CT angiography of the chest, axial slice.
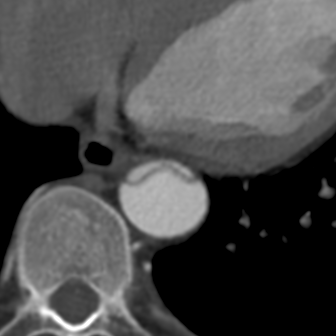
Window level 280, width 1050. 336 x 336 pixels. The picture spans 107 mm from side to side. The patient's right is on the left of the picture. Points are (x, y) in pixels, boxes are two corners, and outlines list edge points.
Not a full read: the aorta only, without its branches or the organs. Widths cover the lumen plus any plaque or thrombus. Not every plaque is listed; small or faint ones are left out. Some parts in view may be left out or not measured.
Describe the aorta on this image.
[{"segment": "descending aorta", "location": "(120, 160)-(206, 235)", "finding": "dissection, with two lumens", "size": "28 x 24 mm", "true lumen": "(152, 169), along the anterior wall", "false lumen": "outline (159, 171) (167, 171) (184, 184) (201, 186) (206, 191) (202, 218) (184, 233) (152, 235) (141, 231) (122, 209) (120, 186) (142, 186), near 470 HU"}]